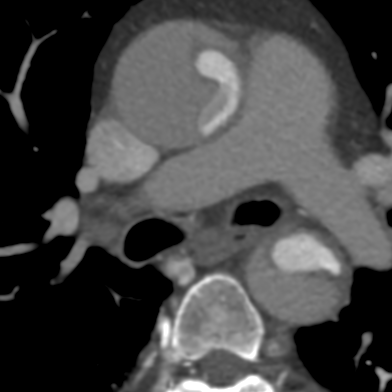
Axial CT angiography image of the chest.
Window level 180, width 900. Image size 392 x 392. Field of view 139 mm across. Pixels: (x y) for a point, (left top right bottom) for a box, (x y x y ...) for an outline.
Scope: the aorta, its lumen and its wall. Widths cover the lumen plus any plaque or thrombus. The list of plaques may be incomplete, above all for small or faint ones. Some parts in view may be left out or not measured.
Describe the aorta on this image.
Ascending aorta: outline (184 22 206 26 233 45 243 68 245 93 235 114 218 131 198 143 149 146 122 127 115 77 121 58 151 30)
- finding: dissection
- size: measuring 48 by 43 mm
- true lumen: outline (208 43 215 43 235 62 242 81 239 87 245 93 239 95 238 105 223 126 208 137 197 137 196 122 210 115 219 101 213 93 217 83 189 67 196 53 208 49), on the left side
- false lumen: outline (184 22 206 26 233 45 230 51 218 42 203 42 190 53 192 76 210 87 217 101 195 122 197 143 168 146 140 141 122 127 115 86 121 58 151 30), near 130 HU
Descending aorta: outline (291 231 315 231 328 237 343 252 349 265 349 288 343 302 328 317 314 323 292 323 274 315 253 296 249 286 248 265 253 254 261 246)
- finding: dissection, with two lumens
- size: measuring 36 by 33 mm
- true lumen: outline (297 231 315 233 315 239 321 239 341 261 341 273 308 272 305 275 307 283 295 279 289 281 286 275 285 278 276 275 273 269 278 265 270 260 269 253 272 243), on the anterior side
- false lumen: outline (260 247 264 249 269 269 282 280 301 284 324 282 329 286 348 280 349 288 343 302 328 317 314 323 292 323 278 317 253 296 249 286 248 265), on the posterior side, about 150 HU
- non-calcified plaque or thrombus: outline (322 271 333 276 344 273 345 279 332 285 318 277), on the left side; (335 248), on the left anterior side
Stanford type A dissection, since it involves the ascending aorta.